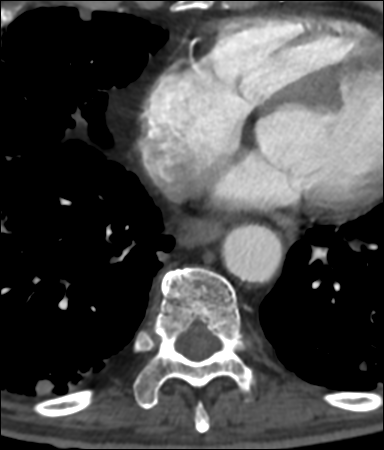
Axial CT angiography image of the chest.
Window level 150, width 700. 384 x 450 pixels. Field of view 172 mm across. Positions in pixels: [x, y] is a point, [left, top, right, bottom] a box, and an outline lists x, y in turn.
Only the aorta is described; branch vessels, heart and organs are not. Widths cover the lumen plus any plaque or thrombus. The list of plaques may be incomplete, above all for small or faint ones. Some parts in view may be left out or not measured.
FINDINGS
Descending thoracic aorta [227, 227, 279, 282]: no aneurysm, dissection or stenosis, about 24 mm across.
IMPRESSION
No aneurysm, dissection or stenosis here.